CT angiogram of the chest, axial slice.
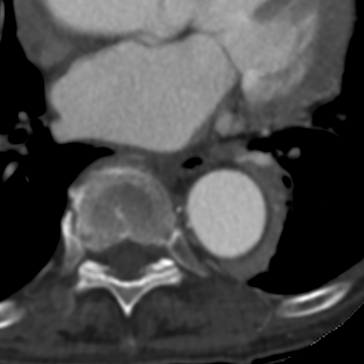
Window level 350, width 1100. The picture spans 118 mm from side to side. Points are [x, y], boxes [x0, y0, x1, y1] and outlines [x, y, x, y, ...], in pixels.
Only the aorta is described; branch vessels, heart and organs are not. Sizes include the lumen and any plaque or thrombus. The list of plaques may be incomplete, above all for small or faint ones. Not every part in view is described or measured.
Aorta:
Descending aorta outline [212, 172, 239, 172, 247, 176, 258, 189, 264, 205, 258, 239, 235, 256, 212, 252, 189, 225, 189, 197, 193, 187]: not aneurysmal, dissected or narrowed, about 26 mm across. Lumen: about 560 HU.
IMPRESSION
No aneurysm, dissection or stenosis here.